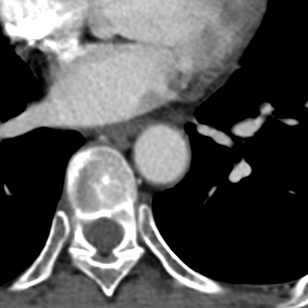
CT angiography of the chest, axial slice.
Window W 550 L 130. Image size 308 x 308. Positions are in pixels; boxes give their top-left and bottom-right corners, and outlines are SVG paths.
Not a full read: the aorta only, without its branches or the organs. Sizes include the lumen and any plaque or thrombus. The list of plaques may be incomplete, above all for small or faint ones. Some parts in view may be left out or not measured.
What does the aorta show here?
Descending thoracic aorta: x1=134 y1=124 x2=187 y2=182
- finding: not aneurysmal, dissected or narrowed